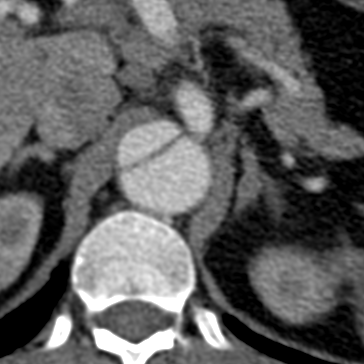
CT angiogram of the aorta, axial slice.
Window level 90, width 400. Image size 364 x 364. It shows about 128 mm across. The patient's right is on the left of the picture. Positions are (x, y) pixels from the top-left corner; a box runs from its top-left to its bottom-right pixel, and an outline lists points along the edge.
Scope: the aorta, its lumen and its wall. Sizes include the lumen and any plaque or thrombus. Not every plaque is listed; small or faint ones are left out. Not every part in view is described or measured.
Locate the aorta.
(118, 119)-(210, 214).
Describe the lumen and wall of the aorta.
True lumen: outline (151, 121) (168, 121) (177, 130) (142, 162) (134, 162) (128, 174) (122, 175) (122, 167) (118, 165) (120, 139) (133, 127), along the right anterior wall, about 170 HU. False lumen: outline (184, 136) (196, 140) (208, 159) (210, 185) (205, 194) (183, 212) (163, 214) (141, 208) (122, 189) (122, 179) (146, 158) (160, 156) (175, 143) (176, 138), along the left posterior wall; (196, 128), on the left anterior side.
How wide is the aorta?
About 33 mm across.
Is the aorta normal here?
Dissected, with a true and a false lumen.